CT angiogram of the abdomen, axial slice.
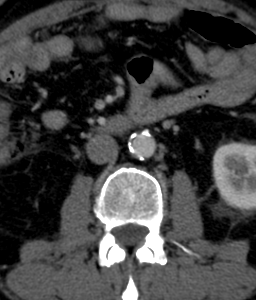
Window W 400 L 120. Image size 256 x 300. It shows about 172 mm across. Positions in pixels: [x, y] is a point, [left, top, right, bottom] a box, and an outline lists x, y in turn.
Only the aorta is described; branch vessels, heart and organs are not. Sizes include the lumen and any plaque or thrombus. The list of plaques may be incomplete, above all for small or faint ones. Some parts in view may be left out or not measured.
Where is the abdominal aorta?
[128, 131, 154, 158].
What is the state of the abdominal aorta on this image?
Single lumen, without aneurysm or stenosis.
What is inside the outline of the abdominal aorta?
Lumen: outline [137, 134, 140, 134, 145, 139, 152, 139, 154, 142, 153, 152, 150, 155, 137, 156, 135, 153], about 160 HU. Wall calcification: [131, 149], on the right side; [141, 158], along the posterior wall; [146, 133], along the anterior wall.
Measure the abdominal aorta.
Measuring 18 by 18 mm.